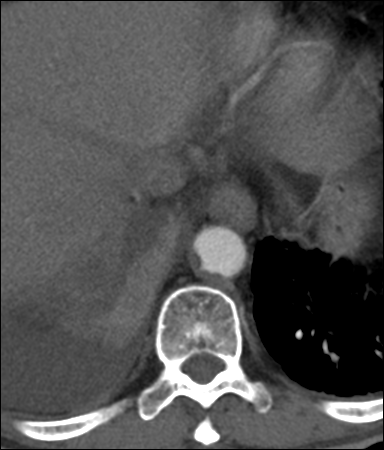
Axial CT angiogram image of the aorta.
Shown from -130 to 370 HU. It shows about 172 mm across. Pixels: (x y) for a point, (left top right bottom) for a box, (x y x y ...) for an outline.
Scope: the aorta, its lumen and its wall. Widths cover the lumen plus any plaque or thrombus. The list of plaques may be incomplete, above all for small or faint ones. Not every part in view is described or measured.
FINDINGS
Aorta (192 225 249 282): not aneurysmal, dissected or narrowed, about 26 mm across. Patent lumen: (221 251), about 210 HU. Non-calcified plaque or thrombus: (214 276), along the posterior wall.
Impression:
No aneurysm, dissection or stenosis here. Atherosclerosis, with non-calcified plaque or thrombus.